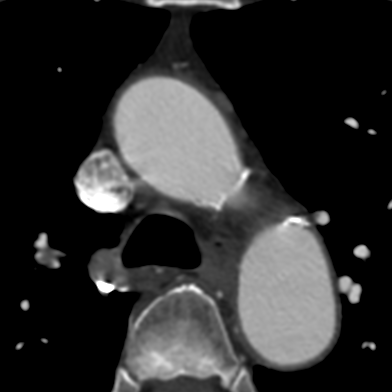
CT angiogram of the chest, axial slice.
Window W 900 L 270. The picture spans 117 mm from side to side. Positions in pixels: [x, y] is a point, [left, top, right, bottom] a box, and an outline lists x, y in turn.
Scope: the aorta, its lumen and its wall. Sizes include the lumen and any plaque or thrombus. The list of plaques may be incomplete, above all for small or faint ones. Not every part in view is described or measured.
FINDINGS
Ascending aorta outline [145, 79, 174, 79, 190, 86, 222, 118, 237, 160, 246, 171, 244, 188, 224, 208, 203, 206, 192, 199, 165, 193, 131, 165, 131, 158, 117, 138, 115, 115, 122, 97]: single lumen, without aneurysm or stenosis, short axis about 29 mm (oblique cut). Contrast-filled lumen: about 440 HU. Calcified plaque: [244, 175], on the left posterior side.
Descending aorta outline [282, 218, 304, 218, 309, 223, 309, 232, 325, 261, 334, 304, 332, 335, 313, 356, 295, 363, 279, 363, 259, 352, 243, 329, 238, 308, 241, 265, 250, 247, 275, 220]: no aneurysm, dissection or stenosis, about 28 mm wide, cut at a slant. Calcified plaque: [296, 220], along the anterior wall.
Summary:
No aneurysm, dissection or stenosis here. Atherosclerosis, with calcified plaque.